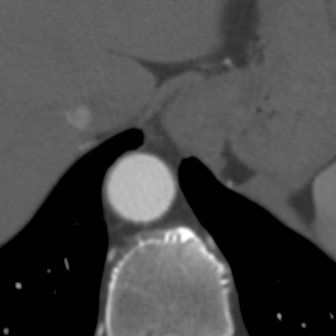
CT angiogram of the aorta, axial slice.
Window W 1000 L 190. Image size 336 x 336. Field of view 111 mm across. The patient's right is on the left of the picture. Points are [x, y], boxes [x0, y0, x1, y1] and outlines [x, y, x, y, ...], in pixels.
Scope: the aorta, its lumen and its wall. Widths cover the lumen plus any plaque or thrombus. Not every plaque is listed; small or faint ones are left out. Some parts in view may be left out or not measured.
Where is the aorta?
[108, 154, 174, 222].
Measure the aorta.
Measuring 23 by 22 mm.
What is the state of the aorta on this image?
Unremarkable.
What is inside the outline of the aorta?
Patent lumen: about 420 HU.